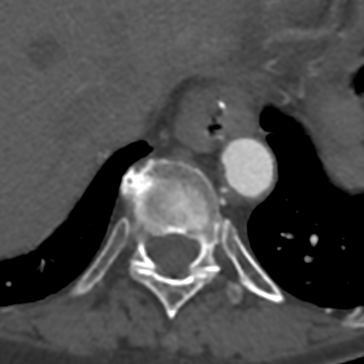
Transverse CT angiography image through the aorta.
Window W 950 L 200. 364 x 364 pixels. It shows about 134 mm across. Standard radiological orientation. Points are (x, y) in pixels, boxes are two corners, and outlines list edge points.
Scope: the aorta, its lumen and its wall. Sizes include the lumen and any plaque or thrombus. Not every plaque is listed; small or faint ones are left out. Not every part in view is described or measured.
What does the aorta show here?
Aorta: outline (235, 139) (258, 141) (273, 160) (273, 179) (256, 196) (235, 196) (224, 187) (219, 176) (222, 152)
- finding: no aneurysm, dissection or stenosis
- size: 22 x 20 mm
- contrast-filled lumen: near 440 HU